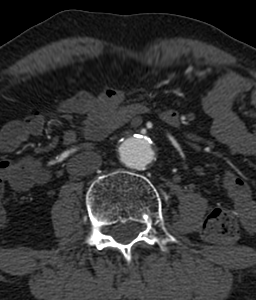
CT angiogram of the abdomen, axial slice.
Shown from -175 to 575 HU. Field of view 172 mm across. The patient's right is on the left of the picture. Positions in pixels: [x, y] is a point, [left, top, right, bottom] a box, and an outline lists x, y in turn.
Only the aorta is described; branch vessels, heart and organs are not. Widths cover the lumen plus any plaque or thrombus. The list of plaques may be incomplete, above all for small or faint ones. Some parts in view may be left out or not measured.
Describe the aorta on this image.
[{"segment": "abdominal aorta", "location": "[117, 131, 157, 171]", "finding": "mildly dilated", "size": "diameter about 27 mm", "lumen": "outline [133, 136, 139, 140, 144, 137, 147, 138, 150, 148, 154, 153, 153, 158, 142, 169, 127, 166, 120, 159, 121, 157, 118, 150, 120, 145, 125, 139]", "non-calcified wall material": "[129, 135], on the right anterior side", "calcified plaque": "[121, 140], along the right anterior wall; [138, 136], along the anterior wall; [149, 141], on the left anterior side"}]